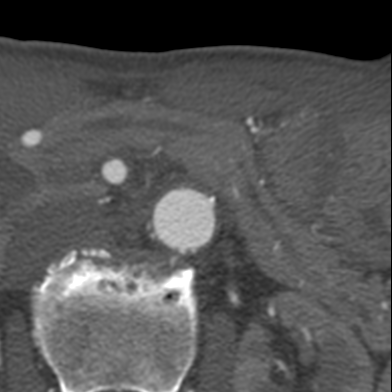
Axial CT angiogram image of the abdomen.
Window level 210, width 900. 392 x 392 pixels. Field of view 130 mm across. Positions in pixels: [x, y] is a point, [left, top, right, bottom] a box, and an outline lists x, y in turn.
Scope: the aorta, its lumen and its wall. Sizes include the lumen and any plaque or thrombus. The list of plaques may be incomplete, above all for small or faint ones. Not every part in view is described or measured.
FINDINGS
Abdominal aorta outline [179, 188, 190, 188, 213, 199, 213, 232, 193, 254, 180, 254, 161, 238, 148, 234, 148, 223, 154, 217, 158, 201]: not aneurysmal, dissected or narrowed, about 22 mm across.
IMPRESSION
No aneurysm, dissection or stenosis here.